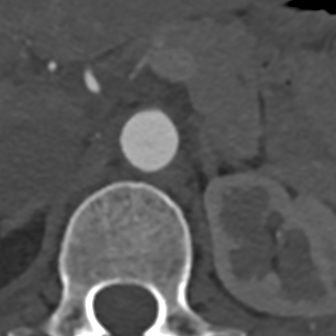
CT angiogram of the abdomen, axial slice.
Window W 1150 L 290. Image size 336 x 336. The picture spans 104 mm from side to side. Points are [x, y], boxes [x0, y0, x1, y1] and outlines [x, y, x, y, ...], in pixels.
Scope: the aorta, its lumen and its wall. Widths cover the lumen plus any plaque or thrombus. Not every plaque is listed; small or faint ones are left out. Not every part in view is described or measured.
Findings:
Abdominal aorta [124, 112, 175, 167]: no aneurysm, dissection or stenosis, measuring 18 by 16 mm.
Summary:
No aneurysm, dissection or stenosis here.